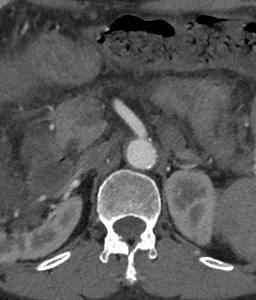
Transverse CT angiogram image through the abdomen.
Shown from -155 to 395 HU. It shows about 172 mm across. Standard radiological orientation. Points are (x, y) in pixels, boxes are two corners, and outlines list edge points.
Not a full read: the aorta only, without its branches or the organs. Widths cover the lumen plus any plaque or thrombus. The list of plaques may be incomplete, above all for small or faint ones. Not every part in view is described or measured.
Findings:
Abdominal aorta (126, 134)-(157, 169): single lumen, without aneurysm or stenosis, about 22 mm across. Calcified plaque: (149, 166), along the left posterior wall.
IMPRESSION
No aneurysm, dissection or stenosis here. Atherosclerosis, with calcified plaque.